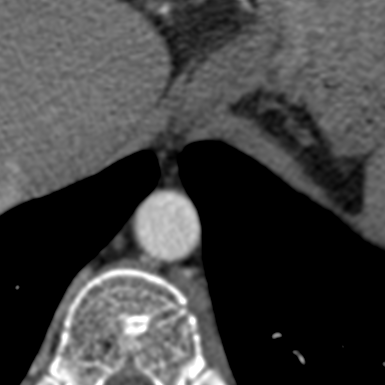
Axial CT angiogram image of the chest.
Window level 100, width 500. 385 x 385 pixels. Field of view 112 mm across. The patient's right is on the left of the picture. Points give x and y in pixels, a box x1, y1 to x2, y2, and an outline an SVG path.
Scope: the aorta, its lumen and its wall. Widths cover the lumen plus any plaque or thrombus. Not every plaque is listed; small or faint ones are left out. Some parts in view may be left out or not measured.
FINDINGS
Descending thoracic aorta outline M158 193H175L185 198L197 219V238L178 257H157L138 235V212Z: normal, about 18 mm across. Contrast-filled lumen: near 220 HU.
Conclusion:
Normal aorta here.